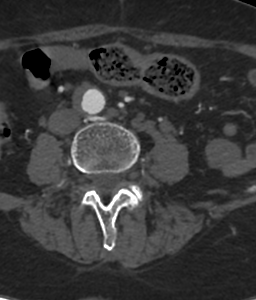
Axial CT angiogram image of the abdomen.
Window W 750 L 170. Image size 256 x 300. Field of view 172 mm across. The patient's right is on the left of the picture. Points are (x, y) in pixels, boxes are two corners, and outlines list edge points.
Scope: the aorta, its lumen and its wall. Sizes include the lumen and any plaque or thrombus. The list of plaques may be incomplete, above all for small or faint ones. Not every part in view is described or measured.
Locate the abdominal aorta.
Outline (80, 87) (94, 88) (102, 94) (104, 97) (104, 105) (100, 111) (88, 113) (80, 109) (74, 103) (74, 93).
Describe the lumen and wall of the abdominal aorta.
True lumen: (93, 101), on the left side, about 340 HU. False lumen: outline (80, 87) (91, 88) (82, 96) (82, 109) (74, 103) (74, 93), on the right side, about 50 HU.
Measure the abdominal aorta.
Measuring 22 by 17 mm.
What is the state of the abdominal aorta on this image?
Dissection, with two lumens.